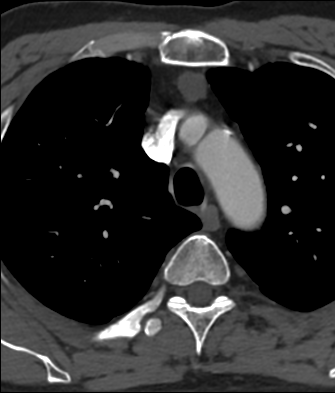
CT angiography of the upper chest, axial slice.
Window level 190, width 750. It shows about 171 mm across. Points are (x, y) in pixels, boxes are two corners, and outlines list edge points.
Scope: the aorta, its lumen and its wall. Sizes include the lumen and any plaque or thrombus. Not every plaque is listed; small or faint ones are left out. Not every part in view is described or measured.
Findings:
Aortic arch outline (222, 127) (230, 130) (228, 139) (244, 155) (258, 179) (261, 191) (261, 210) (248, 223) (240, 223) (225, 210) (216, 186) (199, 160) (199, 143): not aneurysmal, dissected or narrowed, seen along its length, about 21 mm in width. Patent lumen: about 260 HU. Wall calcification: (228, 132).
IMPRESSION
No aneurysm, dissection or stenosis here. Atherosclerosis, with calcified plaque.